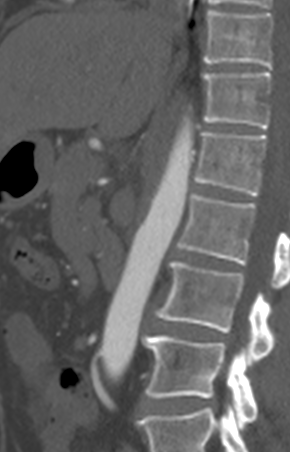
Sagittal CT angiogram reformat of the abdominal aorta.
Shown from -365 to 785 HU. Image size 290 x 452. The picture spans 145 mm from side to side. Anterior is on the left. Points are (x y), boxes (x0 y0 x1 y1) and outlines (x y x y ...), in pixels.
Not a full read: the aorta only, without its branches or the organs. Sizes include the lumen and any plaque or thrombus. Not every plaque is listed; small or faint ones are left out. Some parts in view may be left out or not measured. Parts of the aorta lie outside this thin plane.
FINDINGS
Aorta from the diaphragm to the abdominal part (138 93 196 215): non-enhancing thickening of the wall, only partly in this plane. Contrast-filled lumen: (172 193), about 450 HU. Wall thickening: (166 130).
Abdominal aorta outline (148 212 162 213 163 216 181 216 161 258 141 312 136 344 131 357 118 376 111 376 101 354 104 327 135 234): not aneurysmal, dissected or narrowed, greatest width here about 17 mm.
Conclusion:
Non-enhancing wall thickening of the aorta.